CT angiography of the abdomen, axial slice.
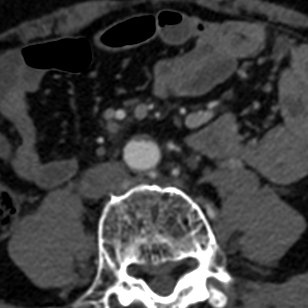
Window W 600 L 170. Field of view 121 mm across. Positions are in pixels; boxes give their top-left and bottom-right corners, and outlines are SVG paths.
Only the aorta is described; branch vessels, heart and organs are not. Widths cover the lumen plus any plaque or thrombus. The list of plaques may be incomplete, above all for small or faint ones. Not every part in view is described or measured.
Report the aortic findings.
Abdominal aorta: x1=125 y1=135 x2=158 y2=168
- finding: not aneurysmal, dissected or narrowed
- size: measuring 14 by 13 mm
- non-calcified wall material: (x=139, y=138), along the anterior wall